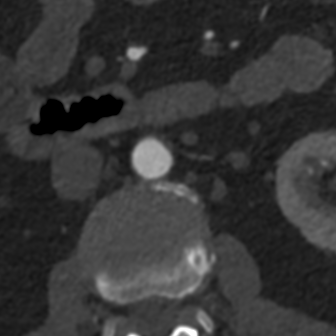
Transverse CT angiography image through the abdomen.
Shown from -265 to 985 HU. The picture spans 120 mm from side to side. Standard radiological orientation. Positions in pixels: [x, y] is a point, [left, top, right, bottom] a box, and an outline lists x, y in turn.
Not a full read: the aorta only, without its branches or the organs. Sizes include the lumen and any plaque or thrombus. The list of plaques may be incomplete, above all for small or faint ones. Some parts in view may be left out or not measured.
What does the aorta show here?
Abdominal aorta: [132, 138, 171, 178]
- finding: single lumen, without aneurysm or stenosis
- size: diameter about 14 mm